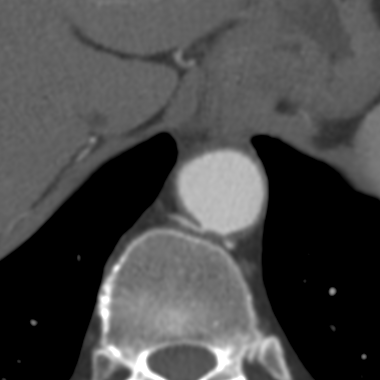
Axial CT angiography image of the aorta.
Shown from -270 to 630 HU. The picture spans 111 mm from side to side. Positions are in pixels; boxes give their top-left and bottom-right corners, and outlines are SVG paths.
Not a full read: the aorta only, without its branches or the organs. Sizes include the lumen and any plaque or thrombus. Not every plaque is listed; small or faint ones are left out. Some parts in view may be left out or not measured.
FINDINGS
Aorta x1=176 y1=148 x2=265 y2=234: single lumen, without aneurysm or stenosis, diameter about 26 mm. Contrast-filled lumen: near 380 HU.
Conclusion:
No aneurysm, dissection or stenosis here.